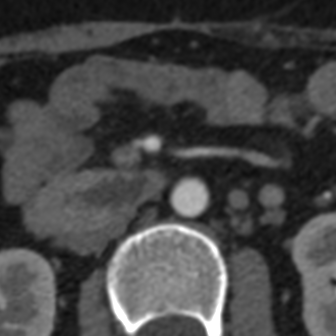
Axial CT angiogram image of the abdomen.
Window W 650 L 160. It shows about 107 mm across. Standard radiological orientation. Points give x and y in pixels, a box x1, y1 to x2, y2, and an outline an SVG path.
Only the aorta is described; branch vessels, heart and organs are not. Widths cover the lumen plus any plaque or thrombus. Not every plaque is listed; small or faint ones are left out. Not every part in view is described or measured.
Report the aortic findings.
Abdominal aorta: x1=173 y1=182 x2=206 y2=214
- finding: normal
- size: about 11 mm across
- patent lumen: near 280 HU